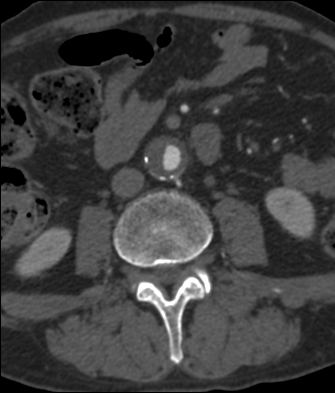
Transverse CT angiography image through the abdomen.
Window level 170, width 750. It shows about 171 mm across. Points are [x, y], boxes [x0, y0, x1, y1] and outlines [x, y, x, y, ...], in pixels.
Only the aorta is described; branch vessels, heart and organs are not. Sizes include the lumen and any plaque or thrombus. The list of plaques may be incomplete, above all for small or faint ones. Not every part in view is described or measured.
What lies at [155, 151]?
Non-calcified plaque or thrombus in the abdominal aorta.
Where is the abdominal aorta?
[144, 136, 186, 180].
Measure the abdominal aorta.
23 x 22 mm.
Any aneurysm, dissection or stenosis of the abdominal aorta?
Stenosis.
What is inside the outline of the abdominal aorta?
Lumen: outline [168, 145, 173, 145, 180, 152, 178, 156, 180, 160, 172, 169, 165, 169, 162, 162], on the left side, taking 20% of the vessel's area, near 300 HU. Non-calcified plaque or thrombus: [155, 151], nearly circumferential. Wall calcification: [146, 159], along the right wall.